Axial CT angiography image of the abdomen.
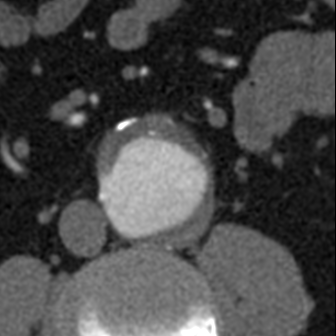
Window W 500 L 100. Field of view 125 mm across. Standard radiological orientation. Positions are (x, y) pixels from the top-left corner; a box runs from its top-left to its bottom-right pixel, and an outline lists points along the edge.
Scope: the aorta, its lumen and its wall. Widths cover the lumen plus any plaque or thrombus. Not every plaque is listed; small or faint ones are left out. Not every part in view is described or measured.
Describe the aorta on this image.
Abdominal aorta outline (138, 116) (176, 118) (194, 146) (205, 151) (210, 158) (214, 196) (207, 227) (190, 247) (177, 253) (159, 254) (139, 247) (116, 227) (98, 197) (101, 144) (119, 122): aneurysmal dilatation, measuring 53 by 42 mm. Patent lumen: (147, 189), near 200 HU. Non-calcified plaque or thrombus: outline (138, 116) (157, 116) (179, 125) (191, 137) (196, 155) (152, 132) (151, 137) (139, 137) (123, 146) (115, 164) (110, 166) (111, 171) (101, 176) (98, 166) (111, 165) (105, 155) (99, 155) (105, 136) (110, 132) (119, 133) (125, 120), along the anterior wall; outline (207, 175) (214, 185) (209, 221) (203, 234) (190, 247) (177, 253) (159, 254) (147, 251) (134, 242) (134, 237) (183, 221) (202, 198), along the left posterior wall. Calcified plaque: (121, 126), along the right anterior wall.